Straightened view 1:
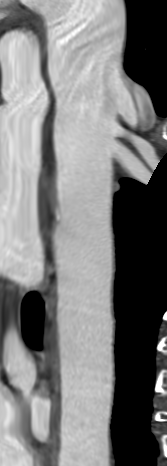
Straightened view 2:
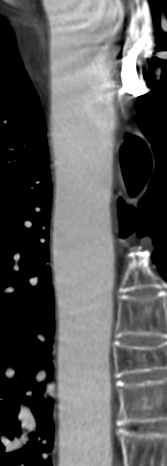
Straightened (curved planar) CT angiogram reformats of the aorta in two planes at right angles.
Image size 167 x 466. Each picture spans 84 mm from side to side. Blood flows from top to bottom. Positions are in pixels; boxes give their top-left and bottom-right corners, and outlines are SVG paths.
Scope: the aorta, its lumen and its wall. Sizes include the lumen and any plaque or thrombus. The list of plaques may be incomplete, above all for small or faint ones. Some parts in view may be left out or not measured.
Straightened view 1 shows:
Aorta from the ascending part to the descending thoracic part: outline M24 0L122 3L123 82L114 118L120 132L109 164L111 465H58L57 97L48 72L46 8Z
- finding: slightly wide in the ascending part (borderline), with no dissection or stenosis
- size: up to about 37 mm wide on this picture
- non-calcified plaque or thrombus: outline M56 332L59 333V355L54 353Z; (x=58, y=440)
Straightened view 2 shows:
Aorta from the ascending part to the descending thoracic part: outline M44 0L121 5L108 203L111 465H53L60 418L59 354L53 353L59 311L52 253L57 176Z
- finding: no dissection or stenosis seen; the true width is hard to judge on this cut
- size: up to about 34 mm wide on this picture
- non-calcified plaque or thrombus: (x=56, y=343); (x=56, y=461)
IMPRESSION
Borderline calibre of the ascending aorta. Atherosclerosis, with non-calcified plaque or thrombus.